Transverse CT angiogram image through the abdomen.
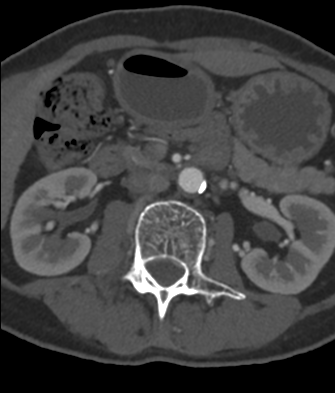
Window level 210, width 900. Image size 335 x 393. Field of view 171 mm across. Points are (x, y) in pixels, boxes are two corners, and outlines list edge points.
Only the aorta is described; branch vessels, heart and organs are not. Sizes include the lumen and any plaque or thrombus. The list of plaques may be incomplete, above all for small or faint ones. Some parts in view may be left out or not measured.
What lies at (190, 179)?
Contrast-filled lumen of the abdominal aorta.
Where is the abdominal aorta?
Outline (185, 169) (198, 170) (206, 180) (206, 186) (197, 197) (186, 197) (181, 192) (179, 176).
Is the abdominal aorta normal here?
Single lumen, without aneurysm or stenosis.
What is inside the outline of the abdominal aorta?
Contrast-filled lumen: outline (185, 169) (195, 169) (201, 173) (197, 189) (192, 192) (186, 190) (179, 183) (179, 176). Non-calcified wall material: (187, 194), along the posterior wall. Calcified plaque: (203, 186), on the left side.
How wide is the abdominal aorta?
15 x 14 mm.